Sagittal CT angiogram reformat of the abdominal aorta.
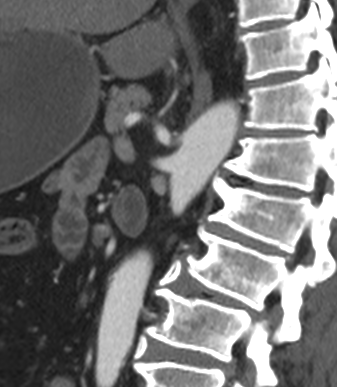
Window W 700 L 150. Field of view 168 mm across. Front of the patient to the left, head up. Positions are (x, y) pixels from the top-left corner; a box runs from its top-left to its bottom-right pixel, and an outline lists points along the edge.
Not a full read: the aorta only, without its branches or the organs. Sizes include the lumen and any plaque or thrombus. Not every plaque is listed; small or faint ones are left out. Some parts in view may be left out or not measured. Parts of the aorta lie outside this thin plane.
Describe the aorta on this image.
[{"segment": "abdominal aorta", "location": "outline (220, 105) (232, 106) (236, 114) (230, 145) (198, 189) (185, 202) (177, 202) (172, 196) (173, 158) (181, 149) (184, 134) (189, 128) (202, 115) (206, 115)", "finding": "no aneurysm, dissection or stenosis", "size": "greatest width here about 21 mm"},
{"segment": "abdominal aorta", "location": "outline (139, 256) (147, 256) (148, 270) (141, 290) (142, 298) (134, 319) (130, 344) (121, 358) (124, 364) (122, 367) (98, 367) (99, 331) (109, 290) (120, 268)", "finding": "not aneurysmal, dissected or narrowed", "size": "greatest width here about 16 mm"}]